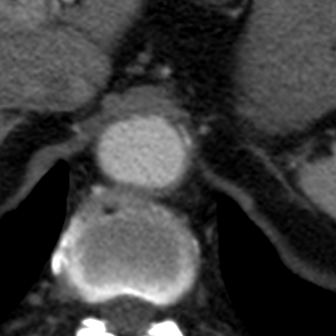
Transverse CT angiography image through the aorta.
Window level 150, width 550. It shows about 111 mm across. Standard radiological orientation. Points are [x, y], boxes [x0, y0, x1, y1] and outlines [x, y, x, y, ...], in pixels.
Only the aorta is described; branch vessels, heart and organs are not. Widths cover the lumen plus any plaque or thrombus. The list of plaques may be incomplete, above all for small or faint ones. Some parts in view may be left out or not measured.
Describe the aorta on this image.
[{"segment": "aorta", "location": "outline [132, 117, 162, 119, 170, 127, 180, 127, 185, 132, 189, 151, 183, 156, 179, 175, 169, 183, 141, 185, 115, 179, 105, 169, 101, 161, 103, 134, 112, 125]", "finding": "no aneurysm, dissection or stenosis", "size": "short axis about 23 mm (oblique cut)", "contrast-filled lumen": "about 230 HU"}]